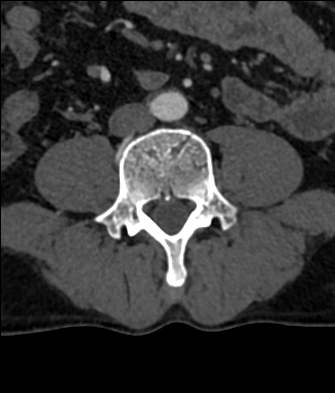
Axial CT angiography image of the abdomen.
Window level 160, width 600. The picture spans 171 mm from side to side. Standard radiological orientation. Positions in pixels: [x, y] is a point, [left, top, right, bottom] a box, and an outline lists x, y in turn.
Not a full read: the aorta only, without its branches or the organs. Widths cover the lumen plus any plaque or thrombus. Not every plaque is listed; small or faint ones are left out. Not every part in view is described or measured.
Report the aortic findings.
Abdominal aorta: [148, 90, 186, 120]
- finding: single lumen, without aneurysm or stenosis
- size: about 15 mm wide, cut at a slant